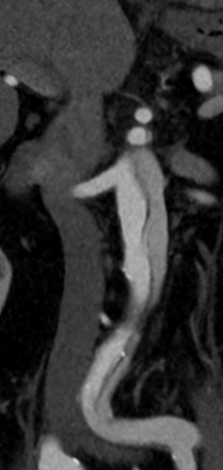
CT angiography of the abdomen, coronal view.
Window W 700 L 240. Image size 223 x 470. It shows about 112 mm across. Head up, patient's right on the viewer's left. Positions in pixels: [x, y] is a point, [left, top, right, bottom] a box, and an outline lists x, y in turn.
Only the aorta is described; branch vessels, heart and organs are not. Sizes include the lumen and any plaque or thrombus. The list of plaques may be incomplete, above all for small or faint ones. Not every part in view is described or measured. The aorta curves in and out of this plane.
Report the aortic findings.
Abdominal aorta [112, 150, 167, 303]: dissection, up to about 23 mm wide on this picture. True lumen: outline [125, 156, 134, 168, 134, 178, 146, 202, 145, 226, 140, 231, 146, 239, 151, 269, 149, 291, 143, 303, 134, 301, 133, 275, 130, 270, 123, 270, 127, 265, 126, 245, 112, 167]. False lumen: outline [141, 150, 152, 154, 162, 176, 167, 240, 164, 272, 156, 288, 149, 239, 143, 231, 148, 227, 151, 212, 147, 185, 140, 177, 146, 170, 138, 168, 140, 163, 133, 156], near 240 HU.
Abdominal aorta outline [118, 328, 130, 328, 137, 337, 130, 337, 133, 344, 124, 350, 128, 353, 128, 361, 108, 393, 111, 416, 101, 425, 83, 411, 82, 383, 91, 371, 95, 353, 117, 334]: part of a dissection that this cut does not show well, only partly in this plane. True lumen: [104, 364]. False lumen: [103, 413]; [114, 377].